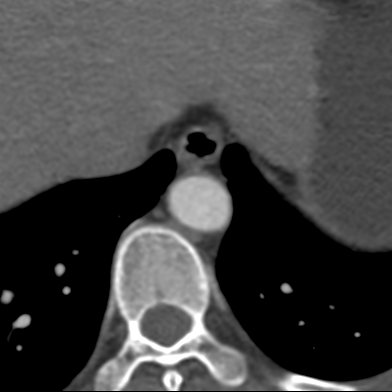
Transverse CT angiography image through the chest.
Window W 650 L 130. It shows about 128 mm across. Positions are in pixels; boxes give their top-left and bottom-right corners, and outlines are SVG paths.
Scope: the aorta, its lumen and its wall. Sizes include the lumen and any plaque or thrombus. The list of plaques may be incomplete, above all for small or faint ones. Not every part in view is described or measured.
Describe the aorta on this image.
[{"segment": "descending aorta", "location": "x1=171 y1=177 x2=227 y2=229", "finding": "normal", "size": "measuring 20 by 17 mm", "lumen": "near 270 HU"}]